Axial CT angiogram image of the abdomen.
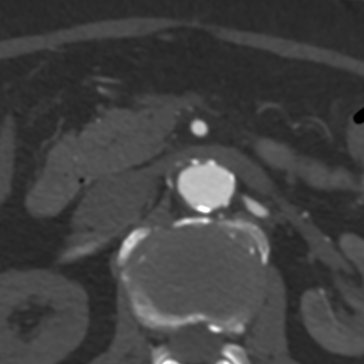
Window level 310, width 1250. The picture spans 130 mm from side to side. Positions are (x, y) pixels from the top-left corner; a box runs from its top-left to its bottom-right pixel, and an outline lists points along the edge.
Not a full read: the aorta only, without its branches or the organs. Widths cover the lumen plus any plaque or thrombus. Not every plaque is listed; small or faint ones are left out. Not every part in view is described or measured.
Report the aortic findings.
Abdominal aorta: outline (181, 151) (209, 151) (218, 162) (232, 169) (234, 189) (223, 205) (209, 212) (199, 212) (173, 193) (163, 178) (163, 163) (173, 153)
- finding: single lumen, without aneurysm or stenosis
- size: about 20 mm wide, cut at a slant
- contrast-filled lumen: (206, 180), about 600 HU
- non-calcified wall material: (177, 170), on the right side, near 70 HU